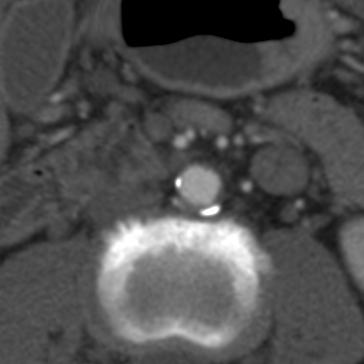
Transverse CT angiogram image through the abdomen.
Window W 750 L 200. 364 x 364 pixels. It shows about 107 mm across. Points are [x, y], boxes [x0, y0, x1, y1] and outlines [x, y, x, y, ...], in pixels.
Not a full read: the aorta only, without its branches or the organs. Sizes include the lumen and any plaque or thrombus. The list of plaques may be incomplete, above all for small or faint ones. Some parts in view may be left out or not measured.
FINDINGS
Abdominal aorta [175, 169, 222, 215]: not aneurysmal, dissected or narrowed, about 12 mm wide, cut at a slant. Contrast-filled lumen: [199, 186], about 290 HU. Calcified plaque: [178, 182], on the right side; [211, 211], along the left posterior wall.
Conclusion:
No aneurysm, dissection or stenosis here. Atherosclerosis, with calcified plaque.